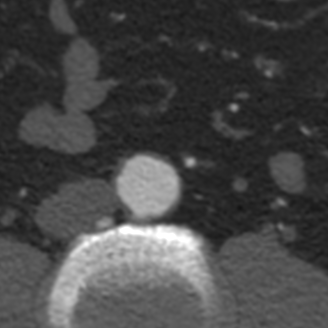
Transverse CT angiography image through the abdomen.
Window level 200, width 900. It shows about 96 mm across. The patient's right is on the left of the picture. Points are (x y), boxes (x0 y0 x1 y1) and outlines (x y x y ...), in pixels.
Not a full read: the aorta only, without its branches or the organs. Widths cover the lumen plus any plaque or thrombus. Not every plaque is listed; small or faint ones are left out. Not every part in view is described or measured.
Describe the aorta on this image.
Abdominal aorta: (118 156 177 215)
- finding: single lumen, without aneurysm or stenosis
- size: measuring 18 by 17 mm
- lumen: about 340 HU